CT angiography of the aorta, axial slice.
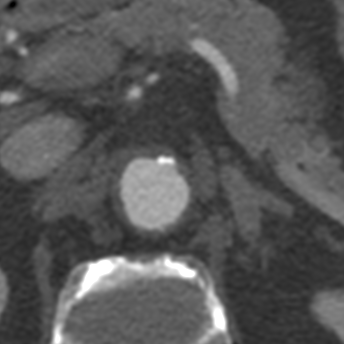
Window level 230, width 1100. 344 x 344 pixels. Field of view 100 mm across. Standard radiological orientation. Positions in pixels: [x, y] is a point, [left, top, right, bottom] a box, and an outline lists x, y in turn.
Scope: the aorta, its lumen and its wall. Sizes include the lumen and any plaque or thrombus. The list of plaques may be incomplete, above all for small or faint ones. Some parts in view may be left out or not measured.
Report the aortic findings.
Aorta [114, 153, 186, 231]: single lumen, without aneurysm or stenosis, measuring 23 by 20 mm. Contrast-filled lumen: outline [135, 160, 156, 160, 184, 181, 184, 207, 172, 221, 161, 226, 132, 221, 123, 198, 123, 177]. Non-calcified wall material: outline [118, 180, 122, 181, 127, 220, 118, 214, 114, 203], on the right side, about 70 HU. Calcified plaque: [162, 160], along the left anterior wall.